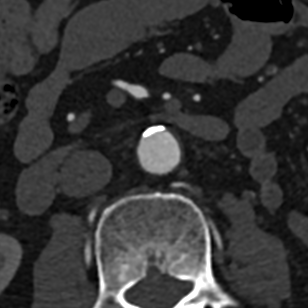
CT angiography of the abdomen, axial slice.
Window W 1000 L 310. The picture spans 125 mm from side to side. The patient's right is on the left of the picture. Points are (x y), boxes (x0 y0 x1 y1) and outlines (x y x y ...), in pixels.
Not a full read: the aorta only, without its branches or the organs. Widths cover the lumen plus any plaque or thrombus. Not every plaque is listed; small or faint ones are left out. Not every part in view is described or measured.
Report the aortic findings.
Abdominal aorta (139 127 179 171): no aneurysm, dissection or stenosis, measuring 19 by 16 mm. Calcified plaque: (150 130), on the anterior side.